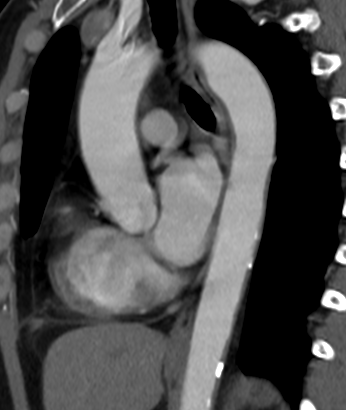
CT angiogram, oblique sagittal view along the aortic arch.
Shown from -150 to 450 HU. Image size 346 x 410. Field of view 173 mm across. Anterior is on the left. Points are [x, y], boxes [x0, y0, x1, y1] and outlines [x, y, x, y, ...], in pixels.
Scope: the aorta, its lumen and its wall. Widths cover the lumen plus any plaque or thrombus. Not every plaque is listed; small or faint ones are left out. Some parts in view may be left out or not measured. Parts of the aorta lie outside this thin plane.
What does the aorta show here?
Ascending aorta [80, 44, 152, 199]: not aneurysmal, dissected or narrowed, up to about 27 mm wide on this picture.
Descending thoracic aorta outline [210, 44, 235, 50, 258, 73, 269, 96, 275, 139, 249, 268, 243, 273, 219, 357, 220, 378, 213, 384, 208, 409, 181, 409, 195, 320, 237, 146, 230, 143, 230, 112, 208, 83, 198, 58, 198, 50]: no aneurysm, dissection or stenosis, up to about 22 mm wide on this picture. Calcified plaque: [218, 372].